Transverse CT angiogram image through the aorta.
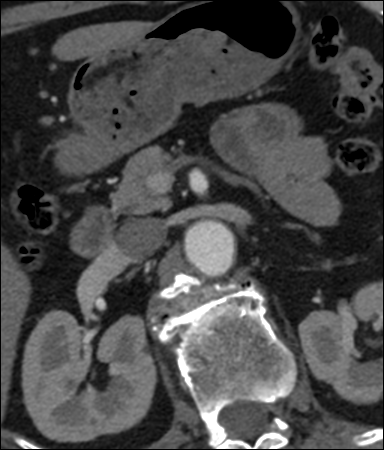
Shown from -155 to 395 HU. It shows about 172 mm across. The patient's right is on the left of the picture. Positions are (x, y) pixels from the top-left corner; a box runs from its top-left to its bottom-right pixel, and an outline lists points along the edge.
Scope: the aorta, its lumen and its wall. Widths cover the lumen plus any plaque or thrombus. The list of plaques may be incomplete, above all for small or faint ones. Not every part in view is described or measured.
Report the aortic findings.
[{"segment": "aorta", "location": "(186, 222)-(237, 273)", "finding": "single lumen, without aneurysm or stenosis", "size": "25 x 21 mm", "non-calcified wall material": "(234, 258), on the left posterior side"}]